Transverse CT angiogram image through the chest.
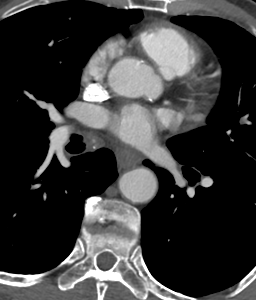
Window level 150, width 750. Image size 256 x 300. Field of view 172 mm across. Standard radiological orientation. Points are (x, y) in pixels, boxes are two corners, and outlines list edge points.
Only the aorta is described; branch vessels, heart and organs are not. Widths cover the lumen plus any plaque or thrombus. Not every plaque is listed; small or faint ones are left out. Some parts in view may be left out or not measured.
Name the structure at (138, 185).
Patent lumen of the descending aorta.
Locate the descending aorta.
Outline (137, 168) (149, 170) (156, 181) (156, 189) (153, 195) (142, 202) (131, 201) (119, 188) (120, 178) (125, 173).
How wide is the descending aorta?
Measuring 26 by 23 mm.
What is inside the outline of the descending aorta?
Patent lumen: near 290 HU.
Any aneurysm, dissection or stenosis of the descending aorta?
Not aneurysmal, dissected or narrowed.